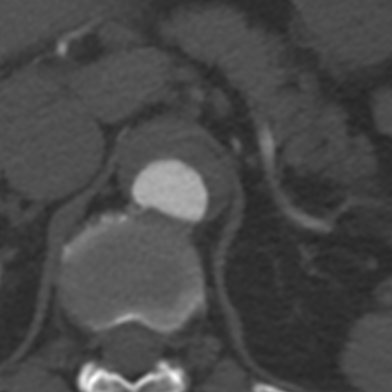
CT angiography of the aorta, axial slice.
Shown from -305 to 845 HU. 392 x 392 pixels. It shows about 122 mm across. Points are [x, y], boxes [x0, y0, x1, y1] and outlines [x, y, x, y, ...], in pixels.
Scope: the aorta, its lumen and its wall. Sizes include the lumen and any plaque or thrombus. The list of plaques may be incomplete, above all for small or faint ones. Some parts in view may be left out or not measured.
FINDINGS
Aorta [116, 130, 231, 220]: non-enhancing wall thickening beside the lumen, 36 x 26 mm. Patent lumen: outline [169, 158, 179, 160, 201, 176, 208, 197, 206, 210, 198, 220, 182, 220, 156, 207, 141, 207, 131, 195, 136, 176, 149, 163], on the posterior side, 45% of the cross-section. Wall thickening: outline [156, 130, 193, 135, 207, 143, 223, 161, 231, 178, 231, 200, 222, 213, 209, 211, 213, 182, 182, 151, 155, 151, 125, 179, 116, 172, 116, 163, 144, 135], along the anterior wall.
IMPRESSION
Non-enhancing wall thickening of the aorta.